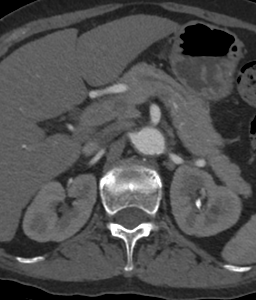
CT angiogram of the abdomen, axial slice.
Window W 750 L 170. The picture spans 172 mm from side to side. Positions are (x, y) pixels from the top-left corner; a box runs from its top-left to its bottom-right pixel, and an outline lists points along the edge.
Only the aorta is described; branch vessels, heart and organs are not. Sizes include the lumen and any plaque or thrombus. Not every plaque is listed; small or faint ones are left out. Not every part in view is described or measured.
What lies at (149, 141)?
Patent lumen of the abdominal aorta.
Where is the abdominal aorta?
(132, 127)-(164, 157).
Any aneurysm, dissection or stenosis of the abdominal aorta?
No aneurysm, dissection or stenosis.
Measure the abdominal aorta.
About 22 mm across.
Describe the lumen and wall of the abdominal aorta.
Patent lumen: near 290 HU.